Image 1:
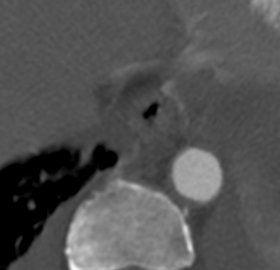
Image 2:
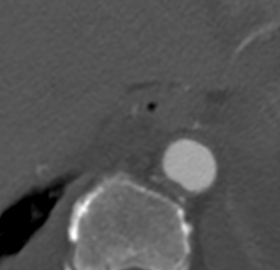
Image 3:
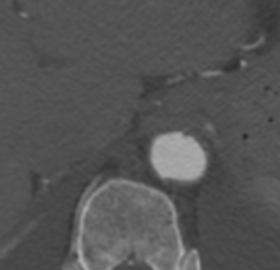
Axial CT angiogram series of the aorta from top to bottom.
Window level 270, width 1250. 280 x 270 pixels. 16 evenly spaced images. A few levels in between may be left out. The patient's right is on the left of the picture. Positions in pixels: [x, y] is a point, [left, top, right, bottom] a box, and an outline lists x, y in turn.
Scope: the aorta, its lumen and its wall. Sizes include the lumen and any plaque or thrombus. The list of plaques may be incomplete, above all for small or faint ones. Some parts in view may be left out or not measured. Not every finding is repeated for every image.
Image 3. Aorta outline [169, 131, 191, 134, 206, 152, 206, 169, 198, 179, 161, 179, 151, 166, 151, 142, 159, 134]: no aneurysm, dissection or stenosis.
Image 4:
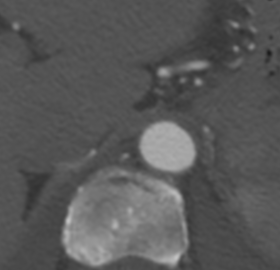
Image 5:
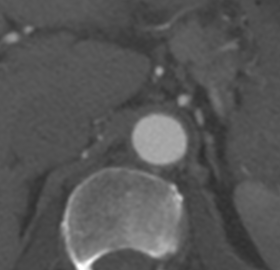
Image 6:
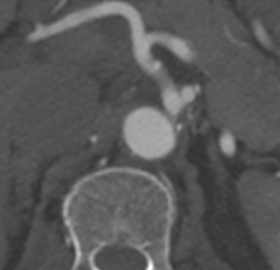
Image 6. Abdominal aorta outline [137, 107, 154, 107, 157, 110, 171, 107, 177, 113, 177, 137, 174, 147, 164, 157, 145, 160, 129, 152, 122, 135, 122, 120, 125, 114]: no aneurysm, dissection or stenosis.
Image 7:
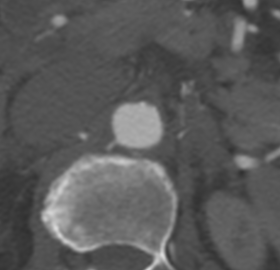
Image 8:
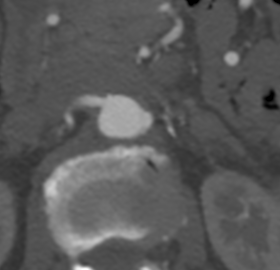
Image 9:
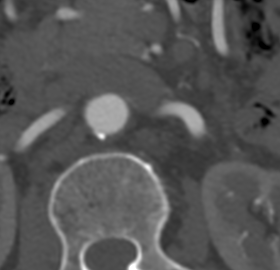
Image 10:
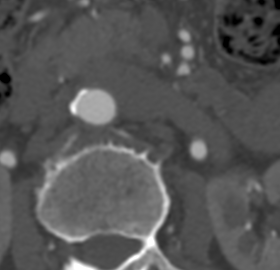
Image 8. Abdominal aorta outline [106, 92, 128, 95, 137, 100, 152, 115, 152, 128, 130, 140, 103, 135, 97, 129, 93, 102, 98, 95]: no aneurysm, dissection or stenosis.
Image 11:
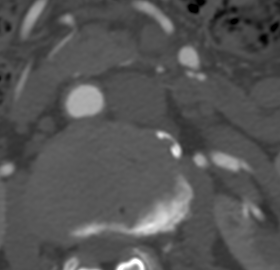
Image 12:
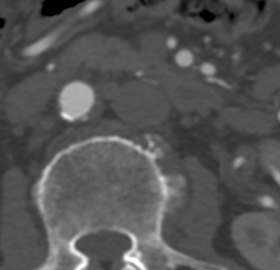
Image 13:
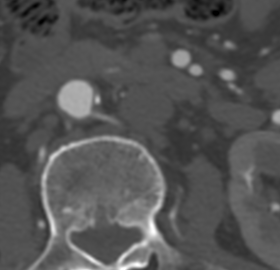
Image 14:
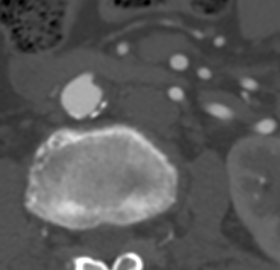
Image 12. Abdominal aorta outline [72, 80, 81, 80, 91, 85, 94, 91, 94, 103, 86, 121, 67, 121, 59, 113, 59, 93]: single lumen, without aneurysm or stenosis. Calcified plaque: [65, 115], on the right posterior side.
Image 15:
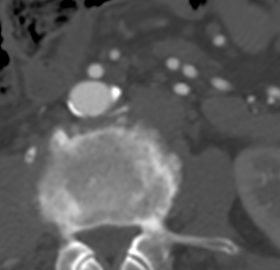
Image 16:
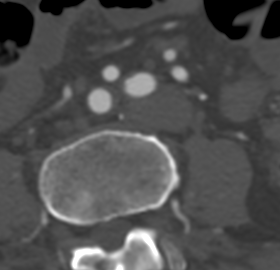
Image 15. Abdominal aorta outline [89, 75, 98, 75, 103, 83, 118, 83, 121, 96, 103, 116, 81, 118, 68, 108, 66, 95, 76, 83, 87, 80]: not aneurysmal, dissected or narrowed. Patent lumen: [83, 94]. Calcified plaque: [71, 106], on the right posterior side; [116, 92], on the left side.
Conclusion:
No aneurysm, dissection or stenosis on these images. Atherosclerosis, with calcified plaque.